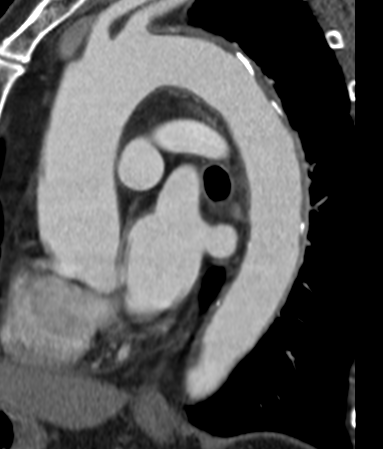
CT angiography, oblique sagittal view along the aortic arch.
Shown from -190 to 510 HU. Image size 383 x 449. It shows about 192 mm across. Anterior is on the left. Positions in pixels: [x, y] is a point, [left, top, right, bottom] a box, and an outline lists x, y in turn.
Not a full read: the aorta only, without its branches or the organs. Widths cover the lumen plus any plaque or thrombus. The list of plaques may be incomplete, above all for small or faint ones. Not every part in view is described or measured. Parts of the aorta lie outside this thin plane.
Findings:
Aorta from the ascending part to the descending thoracic part [38, 30, 306, 396]: borderline in width in the ascending part, below aneurysm size; no dissection or stenosis, up to about 38 mm wide on this picture. Non-calcified plaque or thrombus: outline [202, 327, 206, 331, 200, 362, 197, 367, 185, 372, 184, 368, 191, 356, 191, 346, 194, 344, 197, 330]; outline [214, 304, 218, 308, 207, 326, 203, 322, 207, 319, 210, 306]; outline [256, 72, 271, 90, 272, 99, 270, 101, 255, 82, 253, 76]. Calcified plaque: [246, 63]; [274, 104]; [278, 110]; [302, 226].
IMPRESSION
Borderline calibre of the ascending aorta. Atherosclerosis, with calcified and non-calcified wall material.